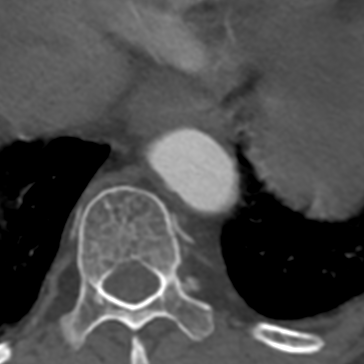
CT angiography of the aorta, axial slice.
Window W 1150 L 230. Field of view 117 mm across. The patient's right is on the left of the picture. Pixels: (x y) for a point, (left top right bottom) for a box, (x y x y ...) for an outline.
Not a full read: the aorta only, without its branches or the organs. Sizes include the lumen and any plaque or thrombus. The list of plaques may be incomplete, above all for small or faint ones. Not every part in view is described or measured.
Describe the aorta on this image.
Aorta (150 130 234 210): single lumen, without aneurysm or stenosis, about 21 mm wide, cut at a slant. Lumen: about 450 HU.